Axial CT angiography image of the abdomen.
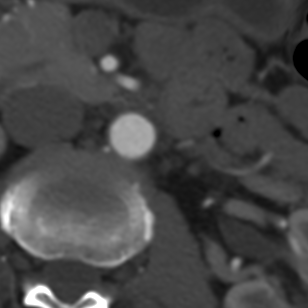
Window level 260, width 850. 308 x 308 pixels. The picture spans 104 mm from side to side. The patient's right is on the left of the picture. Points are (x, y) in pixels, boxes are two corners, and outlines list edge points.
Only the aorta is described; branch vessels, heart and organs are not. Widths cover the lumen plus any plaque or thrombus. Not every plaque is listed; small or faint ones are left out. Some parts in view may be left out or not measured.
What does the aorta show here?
Abdominal aorta (112, 115)-(153, 156): no aneurysm, dissection or stenosis, 15 x 14 mm.